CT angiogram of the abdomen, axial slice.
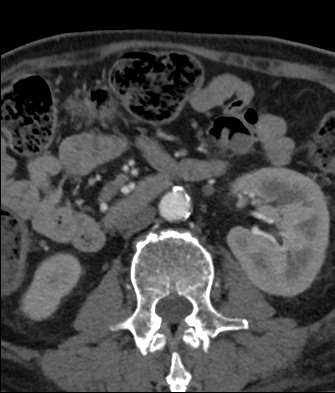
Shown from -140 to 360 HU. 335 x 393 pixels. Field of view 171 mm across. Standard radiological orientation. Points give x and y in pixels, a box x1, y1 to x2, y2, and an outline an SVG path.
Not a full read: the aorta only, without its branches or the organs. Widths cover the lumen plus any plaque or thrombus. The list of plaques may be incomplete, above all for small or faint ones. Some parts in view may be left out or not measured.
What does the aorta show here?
Abdominal aorta: outline M174 186H180L189 195L192 202V209L186 219H166L160 213L161 199Z
- finding: single lumen, without aneurysm or stenosis
- size: measuring 18 by 17 mm
- patent lumen: about 230 HU
- wall calcification: (x=176, y=188), on the anterior side; (x=187, y=215), along the left posterior wall; (x=188, y=198), on the left anterior side